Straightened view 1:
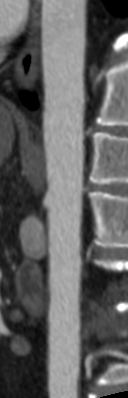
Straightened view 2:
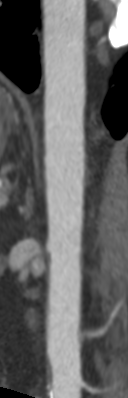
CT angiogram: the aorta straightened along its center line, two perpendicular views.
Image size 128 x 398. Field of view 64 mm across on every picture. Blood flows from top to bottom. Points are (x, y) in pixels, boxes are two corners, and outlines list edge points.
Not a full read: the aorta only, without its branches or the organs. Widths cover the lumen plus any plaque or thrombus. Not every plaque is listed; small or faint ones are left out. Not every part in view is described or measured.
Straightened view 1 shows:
Aorta from the descending thoracic part to the abdominal part (42, 0)-(85, 397): single lumen, without aneurysm or stenosis, greatest width here about 21 mm.
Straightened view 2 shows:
Aorta from the descending thoracic part to the abdominal part (44, 0)-(84, 397): not aneurysmal, dissected or narrowed, greatest width here about 20 mm. Non-calcified plaque or thrombus: (49, 372).
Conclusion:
No aneurysm, dissection or stenosis here. Atherosclerosis, with non-calcified plaque or thrombus.